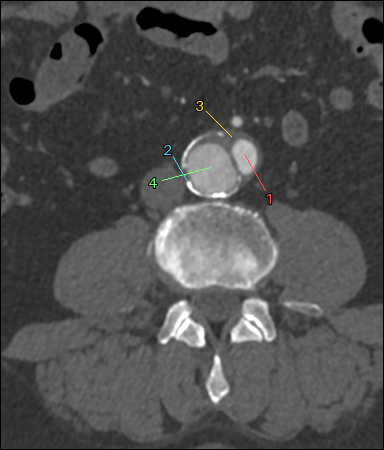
Axial CT angiogram image of the abdomen.
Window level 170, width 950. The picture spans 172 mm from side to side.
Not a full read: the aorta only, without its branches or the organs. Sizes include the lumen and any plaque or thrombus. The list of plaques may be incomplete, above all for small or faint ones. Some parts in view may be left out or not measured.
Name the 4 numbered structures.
1. True lumen of the abdominal aorta.
2. Calcified plaque in the abdominal aorta.
3. Non-calcified plaque or thrombus in the abdominal aorta.
4. False lumen of the abdominal aorta.
Dissection of the abdominal aorta. Calcified plaque.